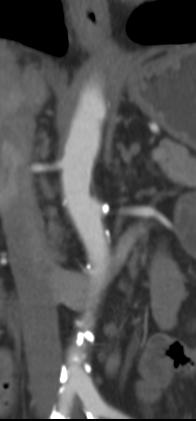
Coronal CT angiography reformat of the abdominal aorta.
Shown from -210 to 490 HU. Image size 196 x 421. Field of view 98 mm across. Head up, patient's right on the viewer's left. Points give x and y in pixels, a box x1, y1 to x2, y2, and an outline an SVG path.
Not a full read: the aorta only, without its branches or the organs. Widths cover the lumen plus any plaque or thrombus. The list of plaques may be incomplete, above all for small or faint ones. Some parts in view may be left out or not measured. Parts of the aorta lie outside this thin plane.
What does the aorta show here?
Aorta from the diaphragm to the abdominal part outline M93 68L103 73L109 101L91 189L109 206L104 220L110 235L112 266L98 311L95 335L87 344L89 367L102 395H58L60 364L75 329V318L82 311L87 287L84 276L86 257L62 205L60 151L79 83Z: no aneurysm, dissection or stenosis, only partly in this plane. Calcified plaque: (x=63, y=377); (x=88, y=368); (x=90, y=338); (x=106, y=207).